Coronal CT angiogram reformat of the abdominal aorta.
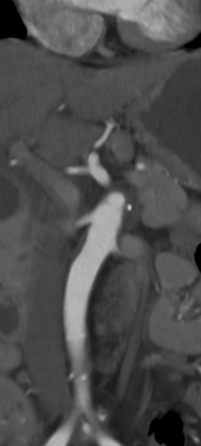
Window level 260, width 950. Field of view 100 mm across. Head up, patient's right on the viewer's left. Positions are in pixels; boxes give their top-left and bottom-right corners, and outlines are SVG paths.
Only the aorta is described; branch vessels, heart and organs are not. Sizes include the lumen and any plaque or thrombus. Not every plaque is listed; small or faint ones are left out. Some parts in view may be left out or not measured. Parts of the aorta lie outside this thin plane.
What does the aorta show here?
Abdominal aorta outline M111 195H121L123 204L127 206H123L120 210L113 246L105 253L93 276L85 298L83 338L79 348L73 349L68 337L65 309L69 275L88 238L92 226L88 219L89 215H92Z: not aneurysmal, dissected or narrowed, only partly in this plane.